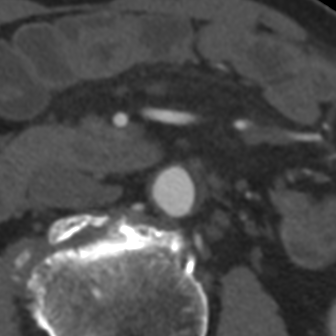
Transverse CT angiography image through the abdomen.
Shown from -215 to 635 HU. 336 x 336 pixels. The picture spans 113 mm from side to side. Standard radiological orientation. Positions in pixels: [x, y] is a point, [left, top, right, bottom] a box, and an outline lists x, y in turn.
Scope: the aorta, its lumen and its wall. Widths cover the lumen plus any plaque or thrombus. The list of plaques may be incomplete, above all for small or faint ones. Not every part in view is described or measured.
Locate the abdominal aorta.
[149, 167, 204, 216].
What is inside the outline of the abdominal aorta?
Lumen: [174, 191], about 340 HU. Non-calcified wall material: [199, 189], on the left side.
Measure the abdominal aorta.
Measuring 19 by 17 mm.
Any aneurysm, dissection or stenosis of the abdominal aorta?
No aneurysm, dissection or stenosis.